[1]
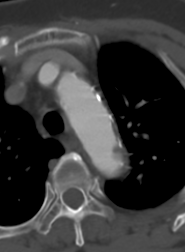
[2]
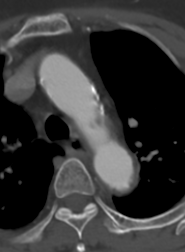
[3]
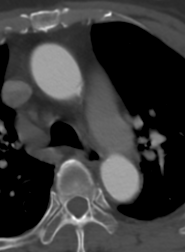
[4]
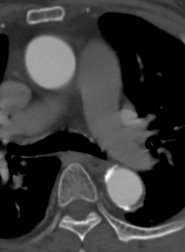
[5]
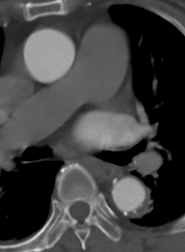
Axial CT angiogram series of the aorta from top to bottom.
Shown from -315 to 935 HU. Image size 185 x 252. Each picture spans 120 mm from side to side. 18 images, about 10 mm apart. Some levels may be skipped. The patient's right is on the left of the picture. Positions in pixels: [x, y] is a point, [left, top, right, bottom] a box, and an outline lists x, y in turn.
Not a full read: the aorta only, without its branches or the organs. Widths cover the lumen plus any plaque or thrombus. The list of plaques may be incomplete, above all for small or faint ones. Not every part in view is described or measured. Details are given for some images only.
Image 5. Ascending aorta [24, 29, 74, 81]: no aneurysm, dissection or stenosis, 34 x 33 mm. Descending aorta [112, 178, 147, 216]: not aneurysmal, dissected or narrowed, about 21 mm wide, cut at a slant. Non-calcified wall material: [145, 202], on the left side. Wall calcification: [125, 213], along the posterior wall.
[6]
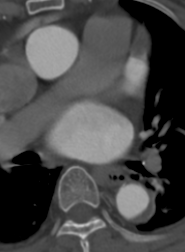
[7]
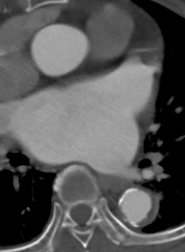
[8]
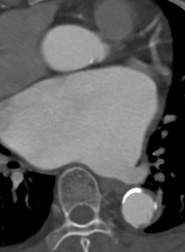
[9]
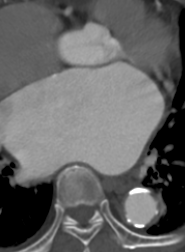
Image 8. Descending aorta [121, 189, 158, 227]: single lumen, without aneurysm or stenosis, about 24 mm across. Lumen: [138, 208]. Wall calcification: [131, 191], on the right anterior side; [155, 206], on the left side.
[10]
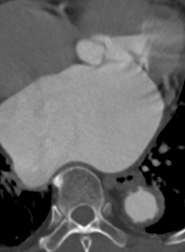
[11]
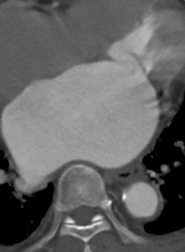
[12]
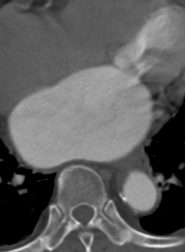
Image 10. Descending aorta [124, 187, 159, 224]: not aneurysmal, dissected or narrowed, 24 x 23 mm. Lumen: [141, 206].
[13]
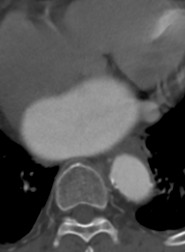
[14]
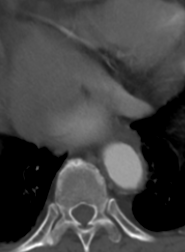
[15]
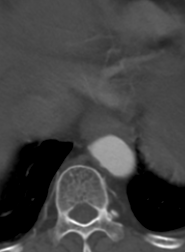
Image 13. Descending aorta [110, 154, 152, 199]: not aneurysmal, dissected or narrowed, short axis about 24 mm (oblique cut). Wall calcification: [112, 180], along the right wall.
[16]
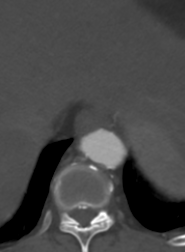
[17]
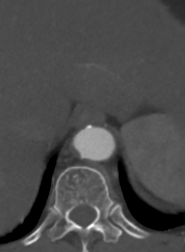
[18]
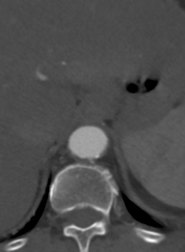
Image 16. Aorta [81, 130, 124, 168]: single lumen, without aneurysm or stenosis, short axis about 23 mm (oblique cut).
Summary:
No dissection or stenosis on these images. Calcified and non-calcified wall material.